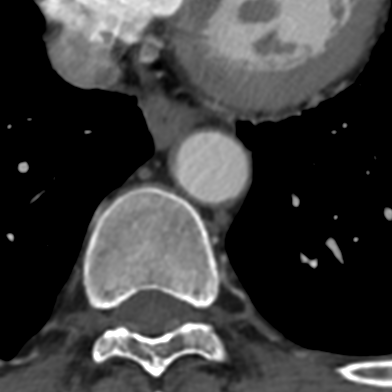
CT angiography of the aorta, axial slice.
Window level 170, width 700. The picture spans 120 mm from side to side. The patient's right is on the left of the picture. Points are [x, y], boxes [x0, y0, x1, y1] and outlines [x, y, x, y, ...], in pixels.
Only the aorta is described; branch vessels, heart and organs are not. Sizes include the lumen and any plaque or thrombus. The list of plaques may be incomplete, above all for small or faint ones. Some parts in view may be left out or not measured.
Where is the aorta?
[169, 126, 249, 206].
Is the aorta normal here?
No aneurysm, dissection or stenosis.
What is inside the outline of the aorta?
Contrast-filled lumen: outline [198, 133, 218, 133, 240, 148, 245, 158, 245, 179, 235, 195, 209, 202, 180, 184, 176, 175, 178, 153]. Non-calcified wall material: [173, 163], on the right side, about 110 HU.
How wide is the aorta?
About 24 mm across.